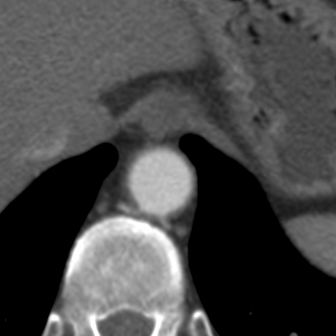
Axial CT angiogram image of the aorta.
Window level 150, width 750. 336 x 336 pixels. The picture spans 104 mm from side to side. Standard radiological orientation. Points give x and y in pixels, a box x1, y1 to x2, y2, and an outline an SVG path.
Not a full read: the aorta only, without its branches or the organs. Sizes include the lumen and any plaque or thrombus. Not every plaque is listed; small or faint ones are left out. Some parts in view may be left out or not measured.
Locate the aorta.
x1=130 y1=150 x2=190 y2=214.
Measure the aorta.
About 19 mm across.
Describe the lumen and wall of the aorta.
Contrast-filled lumen: about 330 HU.
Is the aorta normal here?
Unremarkable.